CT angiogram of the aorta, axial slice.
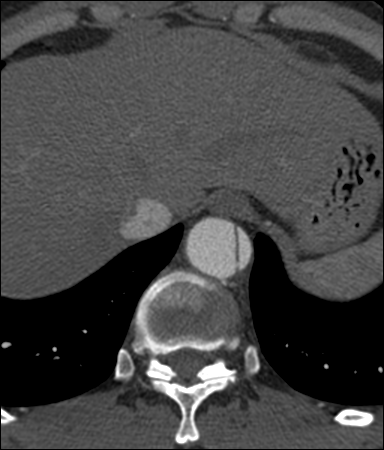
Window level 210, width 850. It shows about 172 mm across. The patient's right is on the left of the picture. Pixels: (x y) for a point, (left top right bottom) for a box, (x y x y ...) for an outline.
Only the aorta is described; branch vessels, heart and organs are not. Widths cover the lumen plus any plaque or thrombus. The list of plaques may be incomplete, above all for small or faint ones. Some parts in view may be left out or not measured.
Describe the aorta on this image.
Aorta: (188 219 249 276)
- finding: dissection
- size: 29 x 25 mm
- true lumen: (244 248), on the left side
- false lumen: (211 246), near 320 HU